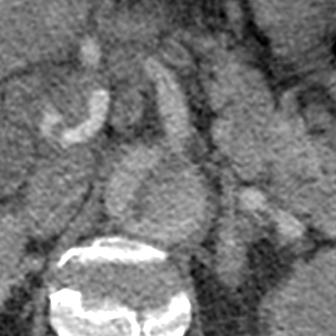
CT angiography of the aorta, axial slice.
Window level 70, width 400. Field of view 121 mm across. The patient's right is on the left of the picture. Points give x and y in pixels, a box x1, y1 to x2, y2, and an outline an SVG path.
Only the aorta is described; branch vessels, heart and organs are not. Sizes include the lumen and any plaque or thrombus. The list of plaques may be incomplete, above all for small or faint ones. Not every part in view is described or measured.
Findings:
Aorta outline M164 143H176L180 147L181 158L196 169L204 195V208L200 223L183 238L166 244H149L140 242L110 216L106 192L114 165L125 152L129 149H151Z: aneurysm with dissection, about 36 mm across. True lumen: (x=120, y=194), on the right side; (x=138, y=160), on the right anterior side. False lumen: (x=169, y=230), along the left posterior wall, near 120 HU.
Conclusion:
Aneurysm with dissection of the aorta.